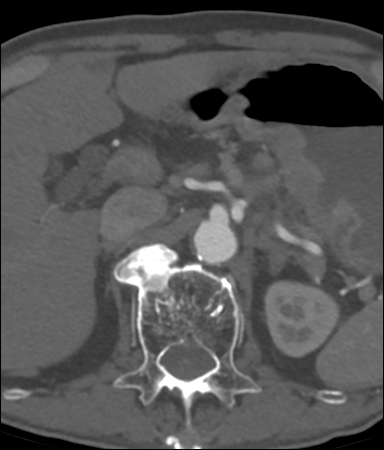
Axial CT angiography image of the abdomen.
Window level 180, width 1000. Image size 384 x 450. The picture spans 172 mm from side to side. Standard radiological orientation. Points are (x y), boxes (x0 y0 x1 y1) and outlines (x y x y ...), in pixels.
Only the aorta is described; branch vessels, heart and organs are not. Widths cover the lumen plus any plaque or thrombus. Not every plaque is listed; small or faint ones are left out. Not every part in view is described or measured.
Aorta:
Abdominal aorta outline (213 219 219 219 233 237 234 250 221 261 201 260 198 257 197 232): no aneurysm, dissection or stenosis, 19 x 17 mm. Wall calcification: (200 257), on the right posterior side.
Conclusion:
No aneurysm, dissection or stenosis here. Atherosclerosis, with aortic wall calcification.